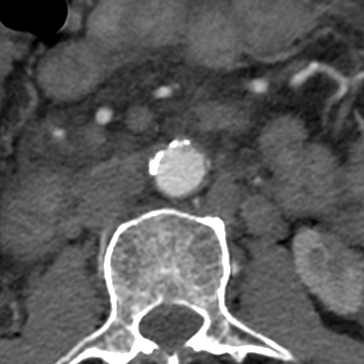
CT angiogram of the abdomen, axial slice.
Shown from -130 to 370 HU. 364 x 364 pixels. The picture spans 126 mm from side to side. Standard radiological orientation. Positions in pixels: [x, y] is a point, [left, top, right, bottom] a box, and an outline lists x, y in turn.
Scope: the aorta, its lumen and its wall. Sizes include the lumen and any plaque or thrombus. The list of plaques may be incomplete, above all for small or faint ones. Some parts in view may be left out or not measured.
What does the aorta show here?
[{"segment": "abdominal aorta", "location": "[149, 140, 208, 195]", "finding": "not aneurysmal, dissected or narrowed", "size": "diameter about 19 mm", "lumen": "outline [168, 147, 180, 148, 183, 152, 193, 150, 202, 156, 204, 173, 200, 181, 179, 195, 171, 195, 157, 183, 157, 169], near 240 HU", "wall calcification": "[153, 169], on the right side; [174, 144], along the anterior wall"}]